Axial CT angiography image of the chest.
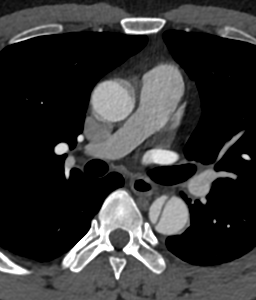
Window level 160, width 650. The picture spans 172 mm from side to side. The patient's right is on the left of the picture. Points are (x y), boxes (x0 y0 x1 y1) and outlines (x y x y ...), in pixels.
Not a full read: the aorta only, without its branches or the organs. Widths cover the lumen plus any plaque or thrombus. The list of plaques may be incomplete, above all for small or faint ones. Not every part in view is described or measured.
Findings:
Ascending aorta (92 81 133 120): not aneurysmal, dissected or narrowed, measuring 28 by 27 mm. Patent lumen: about 290 HU.
Descending thoracic aorta (150 197 187 233): dissected, with a true and a false lumen, diameter about 25 mm. True lumen: (155 209), on the right anterior side. False lumen: (174 216), along the left posterior wall, near 280 HU.
Conclusion:
Dissection of the descending thoracic aorta. The ascending aorta is spared here and on the rest of the scan: Stanford type B.